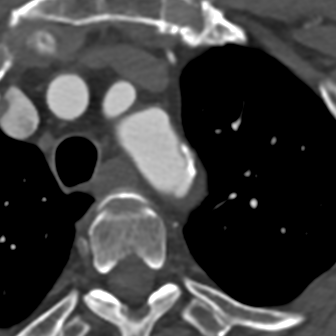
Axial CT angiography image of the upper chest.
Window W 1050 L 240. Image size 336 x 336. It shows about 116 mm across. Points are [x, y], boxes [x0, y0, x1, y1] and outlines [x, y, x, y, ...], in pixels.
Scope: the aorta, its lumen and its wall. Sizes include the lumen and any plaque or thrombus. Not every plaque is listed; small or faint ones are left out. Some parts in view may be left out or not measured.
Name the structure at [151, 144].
Patent lumen of the aortic arch.
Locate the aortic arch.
Outline [122, 107, 138, 111, 160, 109, 168, 118, 175, 138, 193, 148, 202, 191, 190, 203, 173, 205, 141, 171, 134, 156, 122, 144, 118, 123, 118, 111].
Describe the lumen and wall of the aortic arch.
Patent lumen: outline [149, 109, 160, 109, 166, 115, 164, 121, 175, 136, 177, 152, 187, 160, 185, 179, 175, 189, 157, 187, 122, 144, 120, 125, 132, 115]. Non-calcified plaque or thrombus: [196, 190], near 20 HU. Calcified plaque: [191, 170].
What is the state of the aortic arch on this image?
Not aneurysmal, dissected or narrowed.
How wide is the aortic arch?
Seen along its length, about 17 mm in width.